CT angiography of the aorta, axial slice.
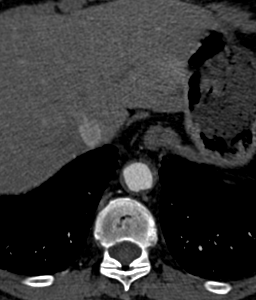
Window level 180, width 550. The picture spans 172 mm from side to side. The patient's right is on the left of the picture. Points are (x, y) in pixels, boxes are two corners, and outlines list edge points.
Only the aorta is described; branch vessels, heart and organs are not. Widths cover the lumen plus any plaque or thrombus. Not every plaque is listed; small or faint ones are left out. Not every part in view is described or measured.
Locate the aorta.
(120, 160)-(154, 194).
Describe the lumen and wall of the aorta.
Patent lumen: outline (136, 162) (145, 164) (152, 176) (151, 186) (138, 191) (131, 190) (128, 187) (123, 175) (123, 170) (130, 164).
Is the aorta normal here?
No aneurysm, dissection or stenosis.
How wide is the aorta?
About 24 mm across.